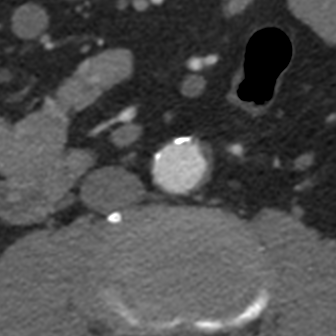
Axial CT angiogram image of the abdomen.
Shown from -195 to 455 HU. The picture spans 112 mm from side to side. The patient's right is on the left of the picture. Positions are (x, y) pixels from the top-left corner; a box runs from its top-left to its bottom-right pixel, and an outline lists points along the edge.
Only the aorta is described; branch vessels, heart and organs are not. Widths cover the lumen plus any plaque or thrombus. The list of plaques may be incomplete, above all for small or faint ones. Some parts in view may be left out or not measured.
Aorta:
Abdominal aorta (154, 139)-(212, 192): not aneurysmal, dissected or narrowed, 21 x 17 mm. Contrast-filled lumen: (180, 169). Non-calcified wall material: (207, 154), on the left side. Calcified plaque: (158, 156), on the right side; (180, 140), on the anterior side.
Conclusion:
No aneurysm, dissection or stenosis here. Atherosclerosis, with calcified plaque and non-calcified plaque or thrombus.